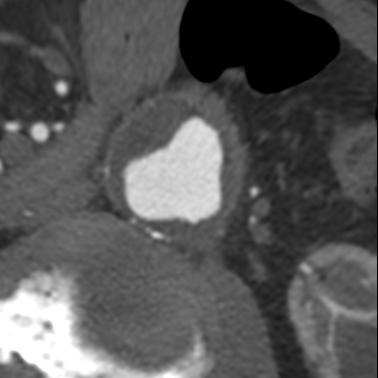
Transverse CT angiography image through the abdomen.
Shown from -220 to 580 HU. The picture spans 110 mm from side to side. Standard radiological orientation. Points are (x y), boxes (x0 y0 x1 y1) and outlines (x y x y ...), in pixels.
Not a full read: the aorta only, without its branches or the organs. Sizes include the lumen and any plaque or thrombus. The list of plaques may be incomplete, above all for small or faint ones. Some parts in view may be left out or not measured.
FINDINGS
Abdominal aorta (107 98 244 242): aneurysmal, about 40 mm across. Lumen: outline (198 118 216 126 225 138 225 161 218 170 218 208 195 221 140 215 127 200 127 168 146 151 165 149 178 126), near 430 HU. Non-calcified wall material: (153 125), along the right anterior wall; (232 175), along the left posterior wall.
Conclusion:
Aneurysm of the abdominal aorta. Non-calcified plaque or thrombus.